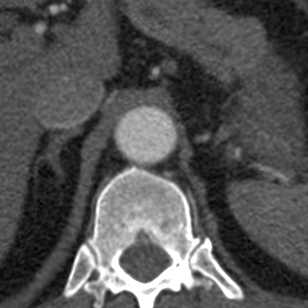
CT angiogram of the aorta, axial slice.
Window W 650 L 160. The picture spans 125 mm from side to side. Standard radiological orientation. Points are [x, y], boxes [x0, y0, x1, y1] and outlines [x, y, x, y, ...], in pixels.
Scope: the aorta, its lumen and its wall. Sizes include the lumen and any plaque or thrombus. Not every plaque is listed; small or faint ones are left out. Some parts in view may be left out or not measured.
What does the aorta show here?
Aorta: [116, 108, 175, 163]
- finding: single lumen, without aneurysm or stenosis
- size: measuring 24 by 23 mm